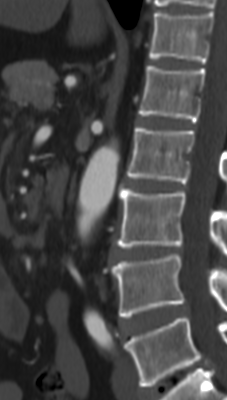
Sagittal CT angiography reformat of the abdominal aorta.
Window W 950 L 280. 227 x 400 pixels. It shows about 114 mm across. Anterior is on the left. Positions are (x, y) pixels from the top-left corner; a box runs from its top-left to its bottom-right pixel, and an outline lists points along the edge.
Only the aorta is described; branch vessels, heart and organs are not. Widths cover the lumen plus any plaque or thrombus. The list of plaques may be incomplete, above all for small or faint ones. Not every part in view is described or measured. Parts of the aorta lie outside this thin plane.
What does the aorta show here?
[{"segment": "abdominal aorta", "location": "outline (103, 146) (121, 147) (118, 151) (121, 154) (118, 157) (120, 164) (116, 166) (116, 179) (109, 199) (109, 210) (102, 219) (97, 238) (91, 243) (78, 243) (75, 238) (75, 219) (79, 194) (76, 192) (90, 159)", "finding": "no aneurysm, dissection or stenosis", "size": "up to about 17 mm wide on this picture", "patent lumen": "(96, 188), about 430 HU", "non-calcified plaque or thrombus": "(78, 211); (91, 235)"}]